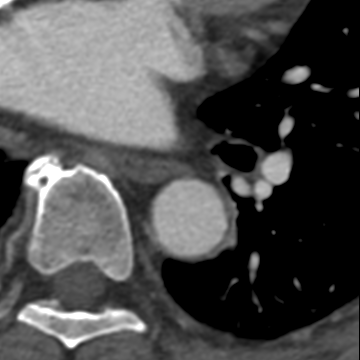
CT angiogram of the chest, axial slice.
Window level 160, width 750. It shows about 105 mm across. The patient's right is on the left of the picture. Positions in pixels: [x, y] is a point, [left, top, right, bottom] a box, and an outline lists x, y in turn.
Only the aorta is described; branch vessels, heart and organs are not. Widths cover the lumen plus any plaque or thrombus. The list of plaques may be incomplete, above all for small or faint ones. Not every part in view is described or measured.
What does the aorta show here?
Descending aorta outline [174, 181, 216, 186, 225, 195, 232, 218, 232, 238, 220, 252, 183, 256, 157, 237, 155, 203]: not aneurysmal, dissected or narrowed, 24 x 22 mm. Non-calcified wall material: outline [219, 192, 230, 207, 232, 238, 220, 252, 210, 255, 207, 250, 226, 229], along the left wall.